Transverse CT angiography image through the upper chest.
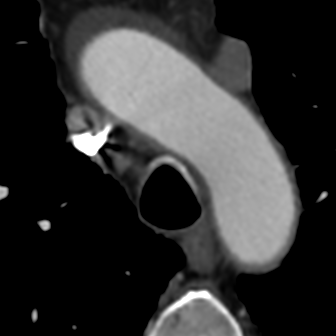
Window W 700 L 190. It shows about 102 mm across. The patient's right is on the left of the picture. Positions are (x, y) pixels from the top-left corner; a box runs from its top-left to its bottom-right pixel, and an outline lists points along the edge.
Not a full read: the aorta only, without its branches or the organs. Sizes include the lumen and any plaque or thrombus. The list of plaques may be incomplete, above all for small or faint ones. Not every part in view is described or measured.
Aorta:
Aortic arch outline (119, 30) (139, 32) (181, 54) (237, 101) (264, 133) (284, 170) (293, 199) (293, 216) (284, 243) (268, 259) (243, 259) (229, 245) (218, 223) (212, 181) (193, 160) (120, 118) (92, 91) (83, 70) (85, 53) (97, 39): single lumen, without aneurysm or stenosis, cut lengthwise, about 25 mm wide.
Summary:
No aneurysm, dissection or stenosis here.